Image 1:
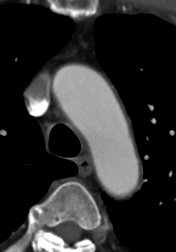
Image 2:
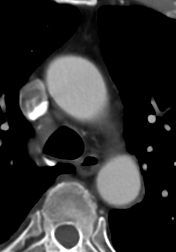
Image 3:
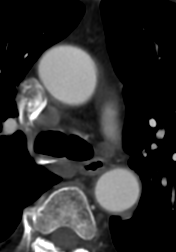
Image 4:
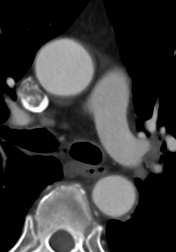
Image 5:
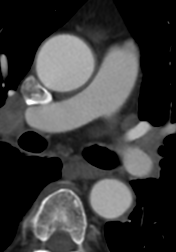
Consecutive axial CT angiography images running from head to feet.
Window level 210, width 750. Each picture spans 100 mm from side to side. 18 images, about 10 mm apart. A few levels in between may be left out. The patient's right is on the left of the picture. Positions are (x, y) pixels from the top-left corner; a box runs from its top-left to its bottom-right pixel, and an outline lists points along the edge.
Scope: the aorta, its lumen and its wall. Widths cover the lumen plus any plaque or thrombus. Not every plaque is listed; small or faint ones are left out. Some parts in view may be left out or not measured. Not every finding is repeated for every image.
Image 4. Ascending aorta (37, 39)-(92, 94): single lumen, without aneurysm or stenosis, 32 x 32 mm. Descending thoracic aorta (93, 176)-(134, 215): single lumen, without aneurysm or stenosis, diameter about 23 mm.
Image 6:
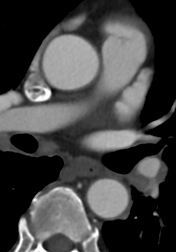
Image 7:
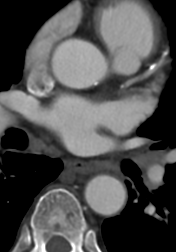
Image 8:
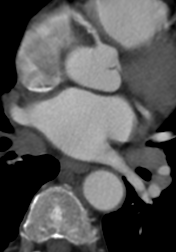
Image 8. Descending thoracic aorta (84, 171)-(122, 208): no aneurysm, dissection or stenosis, diameter about 22 mm.
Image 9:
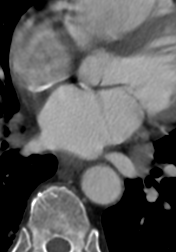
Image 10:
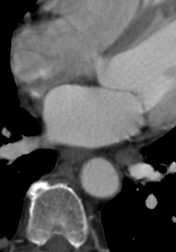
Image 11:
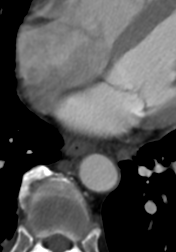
Image 11. Descending thoracic aorta (82, 155)-(116, 189): single lumen, without aneurysm or stenosis, about 20 mm across.
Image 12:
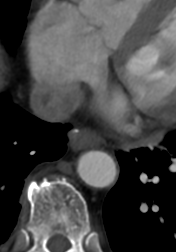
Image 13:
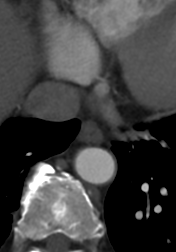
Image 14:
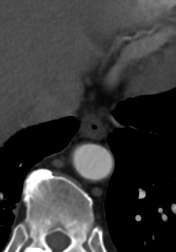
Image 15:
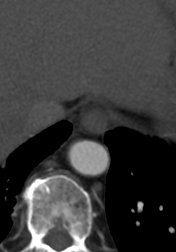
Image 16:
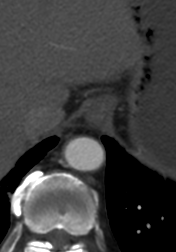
Image 12. Descending thoracic aorta (79, 151)-(115, 186): not aneurysmal, dissected or narrowed, 22 x 19 mm.
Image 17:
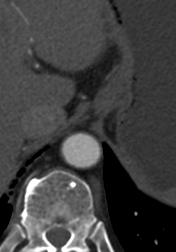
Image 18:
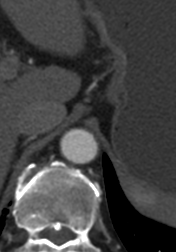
Image 18. Aorta (63, 130)-(95, 161): not aneurysmal, dissected or narrowed, about 19 mm across.
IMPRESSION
No aneurysm, dissection or stenosis on these images.